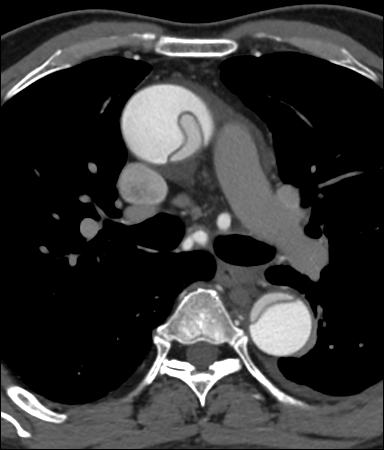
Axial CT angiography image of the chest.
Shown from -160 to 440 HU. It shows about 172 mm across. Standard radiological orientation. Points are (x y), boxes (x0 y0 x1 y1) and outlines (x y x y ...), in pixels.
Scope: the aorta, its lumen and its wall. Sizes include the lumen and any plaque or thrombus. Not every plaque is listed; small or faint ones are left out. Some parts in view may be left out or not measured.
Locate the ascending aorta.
(122 84 212 162).
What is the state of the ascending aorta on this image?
Dissected, with a true and a false lumen.
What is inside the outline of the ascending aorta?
True lumen: outline (185 114 198 123 200 144 189 155 173 159 184 145 183 140 188 138 180 123), on the left posterior side. False lumen: (151 124), near 340 HU.
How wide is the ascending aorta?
Measuring 40 by 35 mm.
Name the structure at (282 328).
False lumen of the descending aorta.
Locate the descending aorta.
(249 293 315 354).
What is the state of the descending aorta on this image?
Dissected, with a true and a false lumen.
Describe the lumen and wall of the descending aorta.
True lumen: outline (273 293 287 294 289 299 278 299 269 303 264 311 251 320 254 304 266 294), along the right anterior wall. False lumen: outline (296 300 305 305 311 317 311 329 306 340 296 350 284 354 270 353 261 348 252 339 249 326 275 303), near 360 HU. Non-calcified plaque or thrombus: (306 347), on the left posterior side.
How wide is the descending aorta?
31 x 27 mm.
The ascending aorta is involved: Stanford type A.